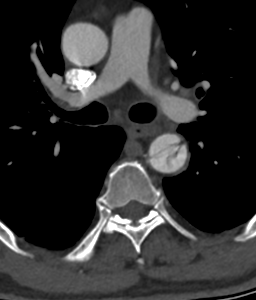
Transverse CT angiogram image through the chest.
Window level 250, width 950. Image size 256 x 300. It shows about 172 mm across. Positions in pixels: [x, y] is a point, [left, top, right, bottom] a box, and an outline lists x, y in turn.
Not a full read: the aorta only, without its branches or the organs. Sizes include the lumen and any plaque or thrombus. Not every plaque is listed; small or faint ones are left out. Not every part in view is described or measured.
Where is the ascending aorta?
[62, 24, 106, 66].
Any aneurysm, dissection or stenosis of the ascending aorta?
Not aneurysmal, dissected or narrowed.
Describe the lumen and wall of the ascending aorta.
Contrast-filled lumen: about 360 HU.
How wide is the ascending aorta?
Diameter about 30 mm.
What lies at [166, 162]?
False lumen of the descending aorta.
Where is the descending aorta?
[148, 134, 186, 172].
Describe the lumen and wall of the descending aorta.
True lumen: outline [163, 134, 175, 134, 180, 139, 165, 151, 149, 154, 151, 143, 158, 136], on the anterior side, near 380 HU. False lumen: [166, 162], on the posterior side, about 400 HU.
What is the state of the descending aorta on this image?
Dissection, with two lumens.
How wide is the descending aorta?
Measuring 27 by 26 mm.
The ascending aorta is spared here and on the rest of the scan: Stanford type B.